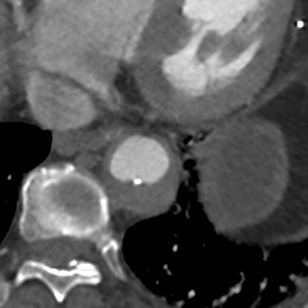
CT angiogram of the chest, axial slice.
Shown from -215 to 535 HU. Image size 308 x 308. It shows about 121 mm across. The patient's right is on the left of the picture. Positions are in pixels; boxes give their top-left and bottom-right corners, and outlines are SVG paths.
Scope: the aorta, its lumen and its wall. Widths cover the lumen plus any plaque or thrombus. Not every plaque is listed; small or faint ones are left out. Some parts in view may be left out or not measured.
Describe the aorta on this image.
Descending aorta x1=110 y1=136 x2=180 y2=206: dissection, about 28 mm across. True lumen: outline M129 136L152 138L163 149L167 167L154 181L141 182L137 177L120 179L110 172V158L117 146Z, along the right anterior wall, near 310 HU. False lumen: (x=159, y=192), on the left posterior side, about 70 HU.